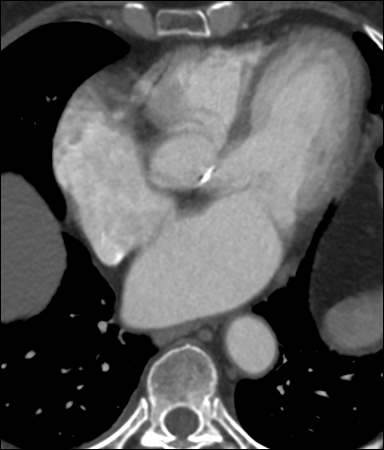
Transverse CT angiogram image through the chest.
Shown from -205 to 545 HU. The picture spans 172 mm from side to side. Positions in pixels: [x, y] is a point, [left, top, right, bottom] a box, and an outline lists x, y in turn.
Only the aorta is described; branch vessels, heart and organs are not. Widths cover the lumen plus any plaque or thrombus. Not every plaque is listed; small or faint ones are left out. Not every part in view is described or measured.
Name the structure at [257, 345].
Lumen of the descending aorta.
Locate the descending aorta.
Outline [240, 318, 256, 320, 273, 340, 275, 359, 263, 374, 245, 374, 230, 353, 228, 332].
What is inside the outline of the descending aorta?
Lumen: near 280 HU.
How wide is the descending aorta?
Short axis about 20 mm (oblique cut).
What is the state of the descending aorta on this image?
Single lumen, without aneurysm or stenosis.